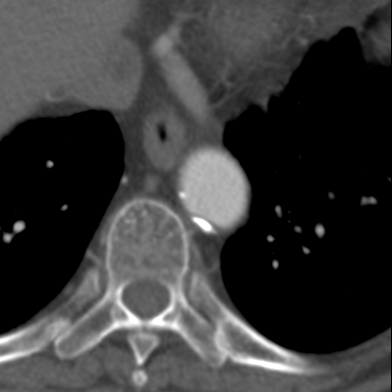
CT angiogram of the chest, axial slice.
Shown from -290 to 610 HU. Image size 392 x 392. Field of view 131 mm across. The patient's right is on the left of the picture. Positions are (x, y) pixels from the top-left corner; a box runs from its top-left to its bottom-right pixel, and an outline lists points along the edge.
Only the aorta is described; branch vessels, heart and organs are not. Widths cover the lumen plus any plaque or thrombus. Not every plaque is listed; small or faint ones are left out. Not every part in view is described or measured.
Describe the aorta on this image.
Descending aorta: (181, 152)-(244, 232)
- finding: no aneurysm, dissection or stenosis
- size: about 21 mm wide, cut at a slant
- calcified plaque: (204, 224), on the right posterior side